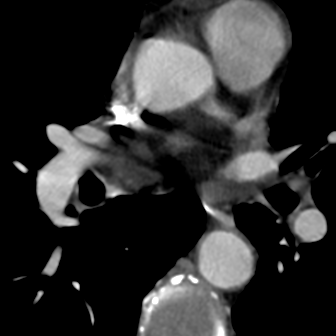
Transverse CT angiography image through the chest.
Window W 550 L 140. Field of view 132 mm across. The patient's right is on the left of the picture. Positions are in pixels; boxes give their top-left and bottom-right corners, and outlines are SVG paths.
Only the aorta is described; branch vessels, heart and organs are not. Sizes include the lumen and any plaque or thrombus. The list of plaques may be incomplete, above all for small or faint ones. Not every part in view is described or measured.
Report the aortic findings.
Proximal ascending aorta x1=134 y1=37 x2=217 y2=106: no aneurysm, dissection or stenosis, 33 x 28 mm.
Descending aorta x1=191 y1=232 x2=251 y2=291: no aneurysm, dissection or stenosis, measuring 26 by 22 mm. Lumen: (x=222, y=260). Non-calcified wall material: (x=195, y=257), along the right wall.